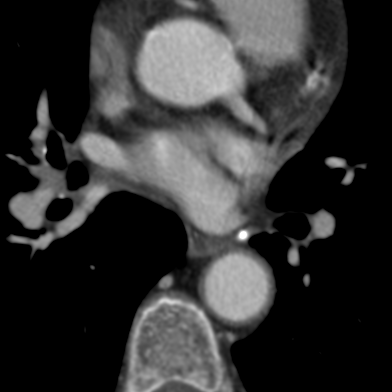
Transverse CT angiography image through the chest.
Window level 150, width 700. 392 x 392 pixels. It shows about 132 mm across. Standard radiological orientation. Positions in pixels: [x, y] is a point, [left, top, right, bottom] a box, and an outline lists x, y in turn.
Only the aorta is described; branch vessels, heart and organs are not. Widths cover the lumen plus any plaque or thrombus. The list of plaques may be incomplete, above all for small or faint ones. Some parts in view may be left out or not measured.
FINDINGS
Proximal ascending aorta [139, 22, 239, 103]: not aneurysmal, dissected or narrowed, about 28 mm wide, cut at a slant. Lumen: near 290 HU.
Descending aorta [207, 254, 267, 318]: no aneurysm, dissection or stenosis, 22 x 20 mm. Lumen: near 280 HU.
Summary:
No aneurysm, dissection or stenosis here.